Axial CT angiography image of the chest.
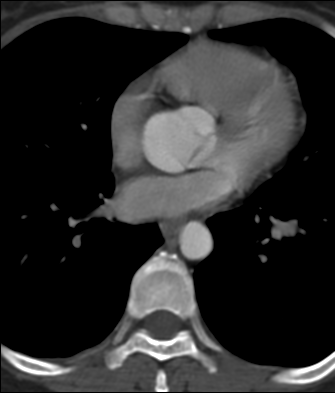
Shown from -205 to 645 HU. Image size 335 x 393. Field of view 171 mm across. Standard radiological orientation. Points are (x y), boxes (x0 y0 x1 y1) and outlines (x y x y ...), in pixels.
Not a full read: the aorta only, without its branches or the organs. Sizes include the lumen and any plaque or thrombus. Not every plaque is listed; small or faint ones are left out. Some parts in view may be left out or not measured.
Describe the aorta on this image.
Descending aorta: (181 223 210 257)
- finding: no aneurysm, dissection or stenosis
- size: 18 x 15 mm